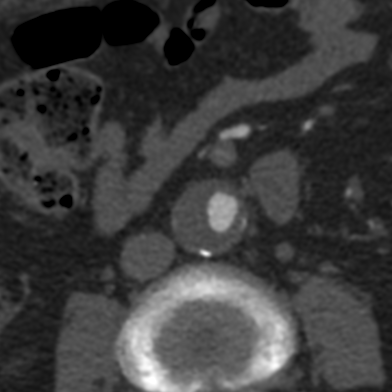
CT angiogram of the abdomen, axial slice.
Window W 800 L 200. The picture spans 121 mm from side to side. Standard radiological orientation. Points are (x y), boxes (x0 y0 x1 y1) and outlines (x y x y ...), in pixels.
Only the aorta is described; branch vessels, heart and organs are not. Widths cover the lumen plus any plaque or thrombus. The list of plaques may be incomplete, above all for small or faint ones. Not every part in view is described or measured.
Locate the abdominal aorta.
(172 183 245 256).
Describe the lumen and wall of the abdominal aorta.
Contrast-filled lumen: (221 211), on the left anterior side, taking 20% of the vessel's area. Non-calcified plaque or thrombus: (191 222), around most of the circumference. Wall calcification: (205 253), along the posterior wall.
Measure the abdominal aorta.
About 23 mm across.
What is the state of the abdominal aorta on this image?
Stenosis.